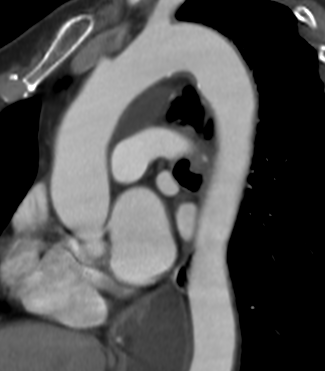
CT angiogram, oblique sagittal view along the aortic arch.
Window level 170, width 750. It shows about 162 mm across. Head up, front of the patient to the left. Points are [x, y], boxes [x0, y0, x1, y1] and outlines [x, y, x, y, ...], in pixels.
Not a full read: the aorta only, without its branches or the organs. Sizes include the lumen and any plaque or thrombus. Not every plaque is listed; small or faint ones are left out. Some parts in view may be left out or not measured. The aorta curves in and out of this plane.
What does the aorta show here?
Aorta from the ascending part to the diaphragm [51, 22, 258, 370]: not aneurysmal, dissected or narrowed, only partly in this plane. Non-calcified plaque or thrombus: [255, 118], near 60 HU.